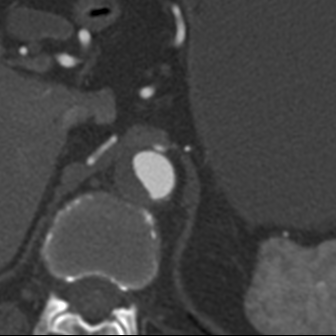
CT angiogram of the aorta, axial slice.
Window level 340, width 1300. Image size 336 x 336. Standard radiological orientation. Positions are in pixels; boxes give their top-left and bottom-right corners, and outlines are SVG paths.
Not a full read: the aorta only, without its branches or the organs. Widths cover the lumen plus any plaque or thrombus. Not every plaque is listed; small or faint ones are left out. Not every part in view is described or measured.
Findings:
Aorta x1=120 y1=148 x2=174 y2=200: non-enhancing thickening of the wall. Contrast-filled lumen: outline M139 152L160 154L169 163L174 182L165 195L153 197L137 176L135 156Z, along the left wall, taking 60% of the vessel's area. Wall thickening: outline M131 152L135 154L136 176L148 190L149 200L133 197L122 186L120 167Z, along the right wall.
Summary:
Non-enhancing wall thickening of the aorta.